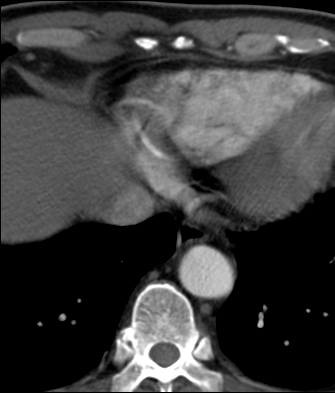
CT angiogram of the chest, axial slice.
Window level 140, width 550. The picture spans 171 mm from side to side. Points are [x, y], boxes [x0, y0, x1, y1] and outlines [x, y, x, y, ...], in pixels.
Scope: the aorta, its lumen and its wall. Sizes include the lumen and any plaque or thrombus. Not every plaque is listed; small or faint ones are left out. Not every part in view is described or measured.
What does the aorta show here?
Descending aorta [181, 246, 231, 296]: single lumen, without aneurysm or stenosis, 28 x 24 mm.